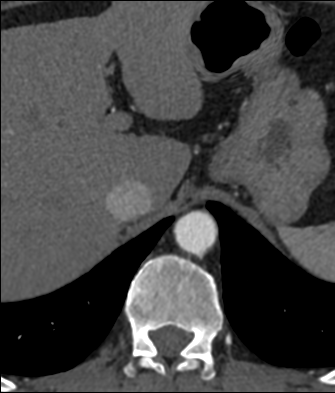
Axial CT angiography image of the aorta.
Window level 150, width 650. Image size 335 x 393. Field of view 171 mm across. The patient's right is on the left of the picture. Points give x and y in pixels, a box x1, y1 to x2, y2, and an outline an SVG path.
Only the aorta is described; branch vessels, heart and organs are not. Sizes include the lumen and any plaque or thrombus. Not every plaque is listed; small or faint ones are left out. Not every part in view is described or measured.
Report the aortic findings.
Aorta x1=176 y1=212 x2=214 y2=253: no aneurysm, dissection or stenosis, diameter about 20 mm. Lumen: about 310 HU.